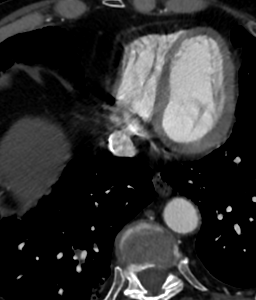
CT angiogram of the chest, axial slice.
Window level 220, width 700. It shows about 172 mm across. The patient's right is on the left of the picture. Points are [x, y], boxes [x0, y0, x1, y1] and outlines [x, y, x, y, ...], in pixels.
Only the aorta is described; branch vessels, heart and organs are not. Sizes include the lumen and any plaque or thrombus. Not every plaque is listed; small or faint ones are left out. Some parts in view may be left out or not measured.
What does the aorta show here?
Descending aorta outline [176, 198, 181, 198, 189, 202, 196, 211, 197, 223, 190, 231, 175, 231, 165, 221, 164, 210, 166, 206]: no aneurysm, dissection or stenosis, diameter about 23 mm.